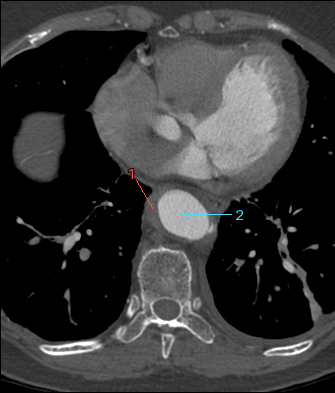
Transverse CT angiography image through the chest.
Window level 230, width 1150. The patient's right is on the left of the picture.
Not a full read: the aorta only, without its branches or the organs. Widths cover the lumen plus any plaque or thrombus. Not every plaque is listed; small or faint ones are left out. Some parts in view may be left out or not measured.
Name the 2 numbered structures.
1. Wall thickening in the descending thoracic aorta.
2. Contrast-filled lumen of the descending thoracic aorta.
Non-enhancing wall thickening of the descending thoracic aorta.